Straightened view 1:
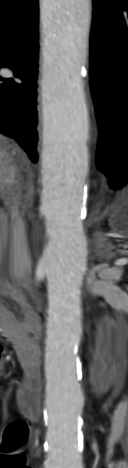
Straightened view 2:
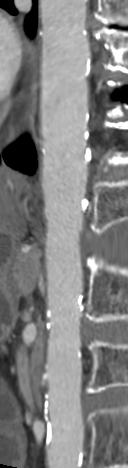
Straightened (curved planar) CT angiography reformats of the aorta in two planes at right angles.
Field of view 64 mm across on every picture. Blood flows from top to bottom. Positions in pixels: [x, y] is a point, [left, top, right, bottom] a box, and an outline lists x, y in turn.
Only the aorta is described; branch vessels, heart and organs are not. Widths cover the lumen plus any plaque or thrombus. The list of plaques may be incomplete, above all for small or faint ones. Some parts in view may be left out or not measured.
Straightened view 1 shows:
Aorta from the descending thoracic part to the abdominal part outline [43, 0, 85, 0, 88, 13, 82, 51, 90, 175, 83, 176, 85, 267, 78, 284, 76, 352, 81, 467, 46, 467, 45, 461, 51, 287, 41, 260, 51, 236, 41, 209, 44, 166, 35, 105, 45, 71]: no aneurysm, dissection or stenosis, up to about 26 mm wide on this picture. Non-calcified wall material: outline [38, 90, 42, 92, 44, 127, 41, 148, 38, 146, 39, 115, 35, 105, 39, 95]; [83, 80]; [87, 143]. Calcified plaque: [45, 416]; [46, 446]; [79, 367]; [80, 439]; [83, 71]; [83, 214].
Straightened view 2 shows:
Aorta from the descending thoracic part to the abdominal part outline [42, 0, 88, 0, 83, 28, 89, 53, 87, 144, 91, 153, 84, 181, 87, 204, 76, 240, 83, 297, 77, 327, 82, 353, 78, 394, 81, 467, 50, 467, 46, 442, 49, 221, 40, 174, 37, 98, 43, 83]: not aneurysmal, dissected or narrowed, greatest width here about 26 mm. Calcified plaque: [48, 438]; [85, 203]; [88, 155].
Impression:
No aneurysm, dissection or stenosis here. Atherosclerosis, with calcified and non-calcified wall material.